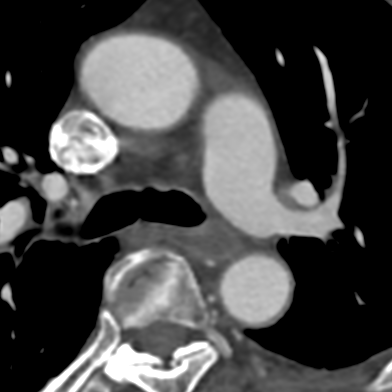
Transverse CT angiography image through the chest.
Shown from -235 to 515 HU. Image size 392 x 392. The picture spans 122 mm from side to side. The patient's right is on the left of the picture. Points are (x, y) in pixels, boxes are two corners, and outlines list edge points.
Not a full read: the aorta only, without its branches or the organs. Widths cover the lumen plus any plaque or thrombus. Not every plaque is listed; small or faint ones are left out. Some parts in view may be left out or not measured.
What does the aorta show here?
Ascending aorta: (82, 35)-(195, 129)
- finding: not aneurysmal, dissected or narrowed
- size: about 33 mm across
- lumen: near 320 HU
Descending aorta: (220, 255)-(288, 323)
- finding: single lumen, without aneurysm or stenosis
- size: about 21 mm across
- lumen: near 310 HU